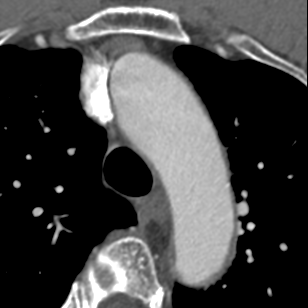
Axial CT angiogram image of the upper chest.
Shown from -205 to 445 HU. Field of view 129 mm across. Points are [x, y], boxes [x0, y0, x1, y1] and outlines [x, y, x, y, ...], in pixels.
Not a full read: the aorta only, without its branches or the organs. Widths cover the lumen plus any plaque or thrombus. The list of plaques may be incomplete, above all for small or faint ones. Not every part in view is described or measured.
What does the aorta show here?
Aortic arch outline [129, 53, 145, 54, 155, 59, 168, 67, 189, 88, 211, 125, 219, 145, 229, 183, 232, 234, 221, 265, 206, 279, 197, 283, 187, 282, 175, 268, 177, 253, 174, 214, 161, 176, 155, 165, 119, 124, 116, 105, 111, 96, 111, 71, 115, 62]: single lumen, without aneurysm or stenosis, seen along its length, about 32 mm in width.